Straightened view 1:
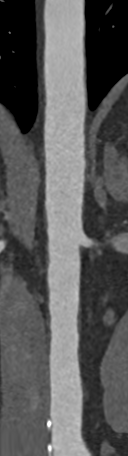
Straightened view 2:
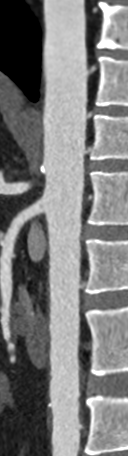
Straightened (curved planar) CT angiography reformats of the aorta in two planes at right angles.
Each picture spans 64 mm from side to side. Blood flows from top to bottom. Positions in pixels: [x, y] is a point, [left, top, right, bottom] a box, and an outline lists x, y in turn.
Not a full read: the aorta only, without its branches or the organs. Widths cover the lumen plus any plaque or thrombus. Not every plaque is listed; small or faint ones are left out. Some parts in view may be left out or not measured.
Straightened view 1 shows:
Aorta from the descending thoracic part to the abdominal part [44, 0, 90, 455]: no aneurysm, dissection or stenosis, greatest width here about 20 mm. Calcified plaque: [49, 423]; [49, 448].
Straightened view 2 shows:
Aorta from the descending thoracic part to the abdominal part [41, 0, 87, 455]: no aneurysm, dissection or stenosis, greatest width here about 20 mm. Calcified plaque: [42, 169].
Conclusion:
No aneurysm, dissection or stenosis here. Atherosclerosis, with calcified plaque.